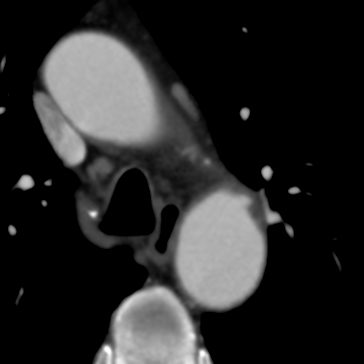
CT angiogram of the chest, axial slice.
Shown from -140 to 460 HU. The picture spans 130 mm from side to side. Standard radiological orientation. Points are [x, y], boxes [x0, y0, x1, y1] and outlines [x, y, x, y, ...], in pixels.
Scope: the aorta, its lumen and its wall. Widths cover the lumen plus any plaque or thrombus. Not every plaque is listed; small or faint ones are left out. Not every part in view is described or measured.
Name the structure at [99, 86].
Contrast-filled lumen of the ascending aorta.
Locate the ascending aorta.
[43, 33, 159, 143].
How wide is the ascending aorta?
Short axis about 34 mm (oblique cut).
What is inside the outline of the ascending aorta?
Contrast-filled lumen: about 270 HU.
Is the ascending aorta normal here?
No dissection or stenosis seen; the true width is hard to judge on this cut.
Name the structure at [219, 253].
Contrast-filled lumen of the descending aorta.
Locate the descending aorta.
[171, 183, 268, 306].
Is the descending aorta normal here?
Mild dilatation; no dissection or stenosis.
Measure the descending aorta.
About 33 mm wide, cut at a slant.
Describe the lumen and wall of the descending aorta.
Contrast-filled lumen: near 270 HU. Non-calcified plaque or thrombus: [205, 193], on the anterior side; outline [228, 183, 243, 185, 262, 201, 268, 216, 264, 232, 248, 210, 252, 199, 247, 194, 232, 192, 226, 187], along the left anterior wall.